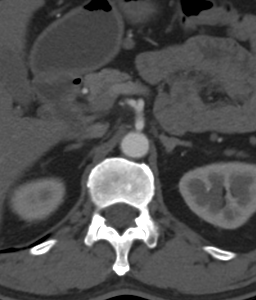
CT angiography of the aorta, axial slice.
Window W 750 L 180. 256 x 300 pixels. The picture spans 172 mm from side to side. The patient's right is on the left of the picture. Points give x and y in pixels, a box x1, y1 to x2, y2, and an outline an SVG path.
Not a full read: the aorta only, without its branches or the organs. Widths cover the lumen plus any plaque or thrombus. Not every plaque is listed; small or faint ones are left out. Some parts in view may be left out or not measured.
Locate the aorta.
Outline M129 133H140L146 138L147 149L142 155L130 156L123 151L122 141Z.
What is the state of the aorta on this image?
Normal.
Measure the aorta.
Diameter about 17 mm.
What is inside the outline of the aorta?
Lumen: near 290 HU.